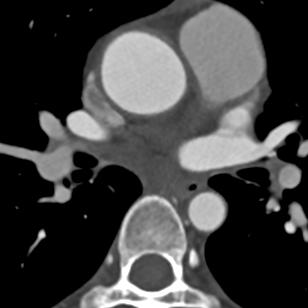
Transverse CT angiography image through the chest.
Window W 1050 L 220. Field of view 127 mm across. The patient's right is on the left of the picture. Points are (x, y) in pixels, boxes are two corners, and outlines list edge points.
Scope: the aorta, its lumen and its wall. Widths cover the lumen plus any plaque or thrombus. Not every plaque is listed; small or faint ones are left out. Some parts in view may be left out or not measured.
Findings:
Ascending aorta outline (130, 32) (146, 34) (161, 41) (172, 50) (182, 67) (182, 92) (172, 104) (159, 111) (137, 112) (123, 108) (108, 94) (103, 83) (103, 60) (107, 50) (118, 37): no aneurysm, dissection or stenosis, about 34 mm across.
Descending aorta outline (201, 194) (212, 194) (222, 204) (222, 218) (214, 227) (199, 227) (191, 219) (191, 203): single lumen, without aneurysm or stenosis, diameter about 14 mm. Patent lumen: about 470 HU.
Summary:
No aneurysm, dissection or stenosis here.